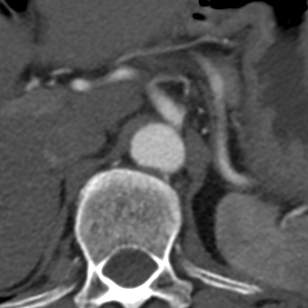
Transverse CT angiogram image through the aorta.
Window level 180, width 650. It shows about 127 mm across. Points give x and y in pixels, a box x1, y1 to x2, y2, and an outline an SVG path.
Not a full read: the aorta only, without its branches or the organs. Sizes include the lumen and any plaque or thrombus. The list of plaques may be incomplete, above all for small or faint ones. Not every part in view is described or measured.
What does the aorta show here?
Aorta x1=130 y1=119 x2=184 y2=173: no aneurysm, dissection or stenosis, measuring 24 by 22 mm.